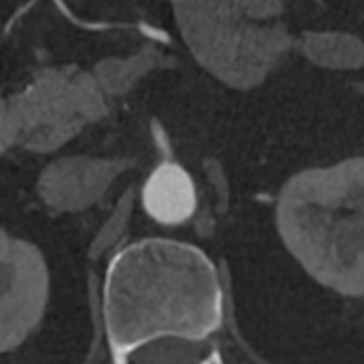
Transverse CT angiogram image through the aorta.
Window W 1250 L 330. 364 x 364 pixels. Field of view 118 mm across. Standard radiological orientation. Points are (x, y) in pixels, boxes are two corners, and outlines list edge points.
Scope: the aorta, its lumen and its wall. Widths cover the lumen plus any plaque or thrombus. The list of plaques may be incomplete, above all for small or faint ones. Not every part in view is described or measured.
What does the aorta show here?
Aorta (143, 162)-(195, 223): single lumen, without aneurysm or stenosis, 20 x 16 mm.